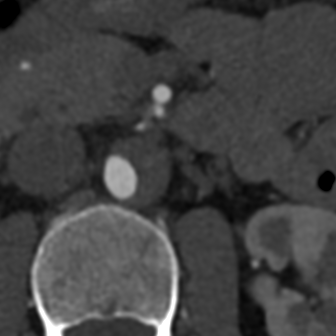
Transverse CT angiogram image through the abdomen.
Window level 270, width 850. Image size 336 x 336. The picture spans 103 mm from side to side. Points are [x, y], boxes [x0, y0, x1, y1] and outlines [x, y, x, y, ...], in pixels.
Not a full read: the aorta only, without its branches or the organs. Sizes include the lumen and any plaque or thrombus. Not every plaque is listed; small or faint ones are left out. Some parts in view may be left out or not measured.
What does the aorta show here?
Abdominal aorta: [104, 137, 169, 202]
- finding: dissection
- size: diameter about 20 mm
- true lumen: [120, 178], along the right posterior wall
- non-calcified wall material: [149, 164], along the left anterior wall, about 50 HU